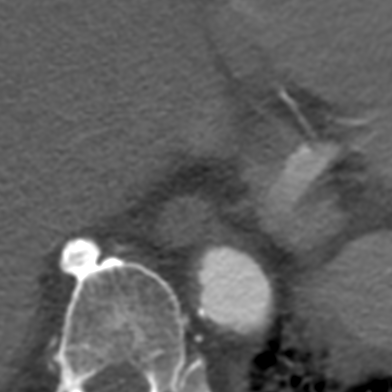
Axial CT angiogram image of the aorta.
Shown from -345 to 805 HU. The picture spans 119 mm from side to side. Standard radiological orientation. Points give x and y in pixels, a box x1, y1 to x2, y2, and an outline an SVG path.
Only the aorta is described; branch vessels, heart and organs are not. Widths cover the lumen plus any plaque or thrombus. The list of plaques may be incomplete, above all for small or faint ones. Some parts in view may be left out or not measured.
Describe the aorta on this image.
Aorta x1=190 y1=245 x2=276 y2=334: not aneurysmal, dissected or narrowed, diameter about 27 mm. Patent lumen: outline M213 247H231L246 253L269 281L271 301L267 320L261 326L240 332L220 326L205 313L208 307L200 304L197 272L204 254Z, about 440 HU. Non-calcified plaque or thrombus: outline M192 275L200 285L197 306L192 305L190 298Z, on the right side, about 70 HU. Wall calcification: (x=202, y=312), along the right posterior wall.